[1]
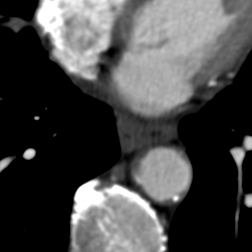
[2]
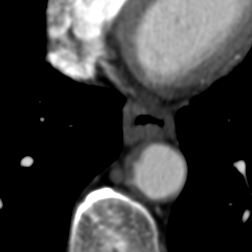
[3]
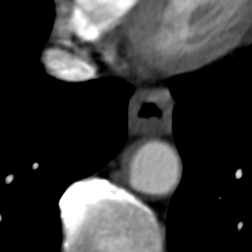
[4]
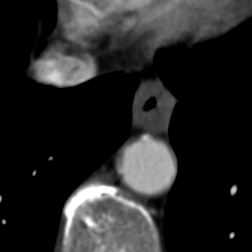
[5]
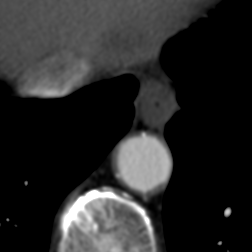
CT angiography of the aorta, axial stack going downward.
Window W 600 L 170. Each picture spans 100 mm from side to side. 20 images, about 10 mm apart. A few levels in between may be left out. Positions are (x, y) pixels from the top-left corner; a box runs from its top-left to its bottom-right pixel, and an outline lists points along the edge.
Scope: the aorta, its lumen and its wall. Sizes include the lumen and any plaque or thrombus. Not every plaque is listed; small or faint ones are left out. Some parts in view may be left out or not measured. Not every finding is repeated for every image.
Image 4. Descending thoracic aorta outline (140, 134) (148, 134) (163, 141) (174, 155) (171, 180) (151, 193) (131, 187) (116, 172) (121, 146): not aneurysmal, dissected or narrowed, measuring 24 by 22 mm. Non-calcified wall material: (132, 141), on the right anterior side.
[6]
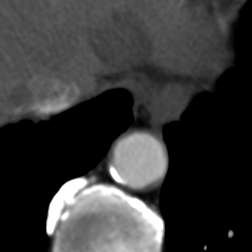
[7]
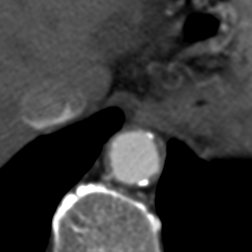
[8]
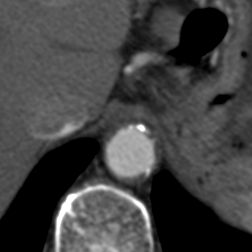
Image 6. Aorta outline (133, 129) (154, 133) (167, 151) (166, 170) (162, 179) (147, 189) (119, 184) (109, 172) (112, 144) (122, 134): no aneurysm, dissection or stenosis, diameter about 24 mm. Lumen: (139, 159). Calcified plaque: (114, 174), on the right posterior side.
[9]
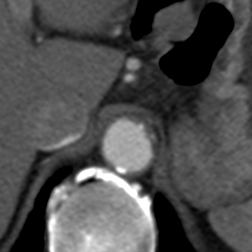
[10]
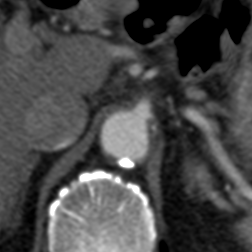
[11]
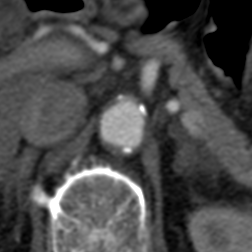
Image 9. Aorta outline (120, 119) (140, 119) (155, 134) (154, 157) (138, 172) (118, 174) (102, 156) (102, 137): no aneurysm, dissection or stenosis, 23 x 21 mm. Lumen: (126, 146). Non-calcified wall material: (150, 135), along the left wall. Calcified plaque: (121, 170), along the posterior wall.
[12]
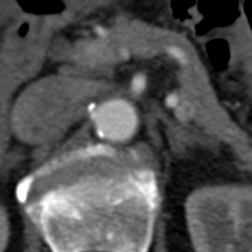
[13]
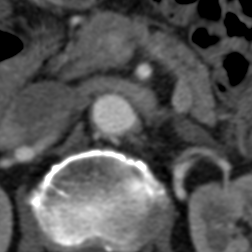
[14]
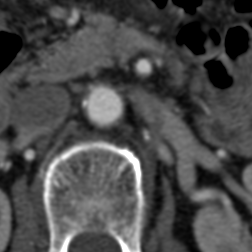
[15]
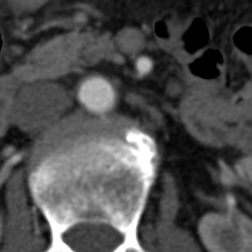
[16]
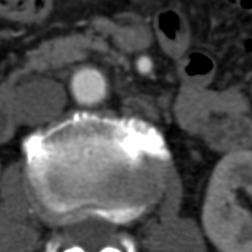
Image 13. Abdominal aorta outline (102, 96) (121, 97) (133, 112) (132, 125) (116, 137) (102, 135) (92, 126) (91, 107): single lumen, without aneurysm or stenosis, diameter about 17 mm.
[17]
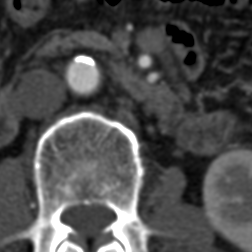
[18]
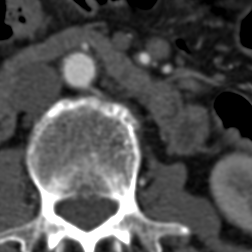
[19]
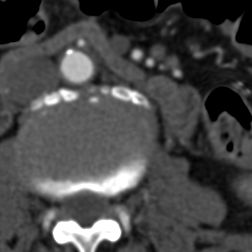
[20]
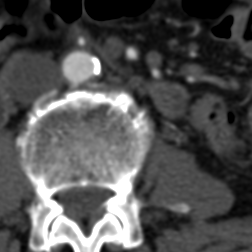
Image 18. Abdominal aorta outline (76, 53) (86, 55) (93, 62) (93, 76) (84, 86) (72, 84) (65, 77) (65, 61): not aneurysmal, dissected or narrowed, 13 x 12 mm.
Impression:
No aneurysm, dissection or stenosis on these images. Atherosclerosis, with calcified and non-calcified wall material.